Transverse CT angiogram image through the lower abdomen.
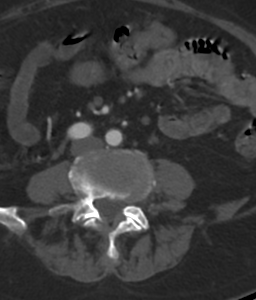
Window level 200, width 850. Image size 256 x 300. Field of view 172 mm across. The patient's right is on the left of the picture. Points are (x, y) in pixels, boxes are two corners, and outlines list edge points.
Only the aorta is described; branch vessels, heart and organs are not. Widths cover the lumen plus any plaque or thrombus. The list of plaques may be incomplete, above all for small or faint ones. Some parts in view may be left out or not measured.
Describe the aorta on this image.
Left iliac artery (110, 137): no dissection or stenosis seen.